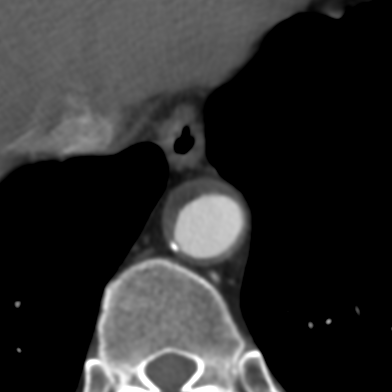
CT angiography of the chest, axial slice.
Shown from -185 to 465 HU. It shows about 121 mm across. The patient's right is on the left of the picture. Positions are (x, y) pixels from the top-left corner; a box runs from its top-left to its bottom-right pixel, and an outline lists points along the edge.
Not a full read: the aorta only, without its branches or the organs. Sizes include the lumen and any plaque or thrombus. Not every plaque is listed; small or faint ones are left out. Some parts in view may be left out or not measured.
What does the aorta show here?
Descending thoracic aorta outline (194, 180) (221, 182) (236, 195) (243, 211) (243, 225) (232, 247) (208, 263) (179, 257) (168, 246) (163, 232) (166, 201) (179, 186): not aneurysmal, dissected or narrowed, 26 x 25 mm. Patent lumen: outline (203, 195) (223, 195) (235, 201) (243, 213) (243, 225) (223, 252) (211, 257) (192, 257) (176, 247) (174, 228) (179, 212), near 300 HU. Non-calcified wall material: outline (194, 180) (221, 182) (234, 196) (203, 194) (188, 202) (178, 212) (173, 238) (167, 239) (163, 232) (166, 201) (179, 186), along the right anterior wall, near 0 HU. Calcified plaque: (174, 246), along the right posterior wall.